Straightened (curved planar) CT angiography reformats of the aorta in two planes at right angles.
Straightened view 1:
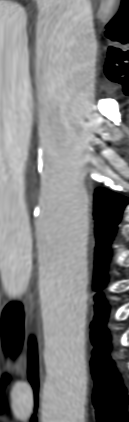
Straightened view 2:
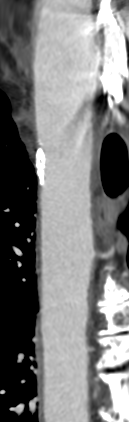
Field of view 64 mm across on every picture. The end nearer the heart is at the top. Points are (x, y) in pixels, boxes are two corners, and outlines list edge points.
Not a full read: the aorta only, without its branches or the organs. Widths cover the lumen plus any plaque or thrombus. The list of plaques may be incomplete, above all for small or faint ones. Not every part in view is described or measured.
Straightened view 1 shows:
Aorta from the ascending part to the descending thoracic part outline (37, 0) (88, 0) (96, 43) (93, 103) (104, 121) (95, 136) (94, 163) (88, 164) (86, 176) (95, 238) (90, 315) (85, 320) (89, 325) (85, 332) (86, 373) (90, 376) (87, 421) (41, 421) (39, 413) (40, 373) (46, 365) (34, 224) (41, 196): no aneurysm, dissection or stenosis, greatest width here about 30 mm. Non-calcified wall material: (43, 374); (87, 411); (90, 242). Wall calcification: (36, 212); (40, 167).
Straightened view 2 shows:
Aorta from the ascending part to the descending thoracic part outline (42, 0) (94, 2) (90, 19) (99, 68) (89, 101) (88, 198) (95, 262) (86, 303) (90, 338) (84, 340) (92, 349) (85, 366) (91, 371) (85, 405) (91, 421) (39, 421) (35, 333) (43, 293) (37, 288) (35, 248) (41, 202) (35, 197) (34, 63): single lumen, without aneurysm or stenosis, greatest width here about 31 mm. Non-calcified wall material: (39, 260); (40, 353). Wall calcification: (40, 172).
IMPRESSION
No aneurysm, dissection or stenosis here. Atherosclerosis, with calcified and non-calcified wall material.